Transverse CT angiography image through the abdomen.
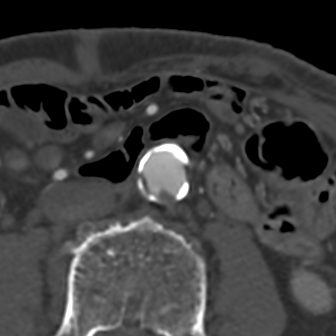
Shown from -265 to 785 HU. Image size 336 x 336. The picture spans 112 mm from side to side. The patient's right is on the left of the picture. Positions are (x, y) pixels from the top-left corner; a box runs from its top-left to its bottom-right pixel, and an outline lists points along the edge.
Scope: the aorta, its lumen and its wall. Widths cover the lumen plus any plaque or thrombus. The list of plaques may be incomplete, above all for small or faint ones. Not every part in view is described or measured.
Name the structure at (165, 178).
Lumen of the abdominal aorta.
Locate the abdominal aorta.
(137, 148)-(190, 203).
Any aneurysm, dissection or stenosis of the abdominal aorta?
No aneurysm, dissection or stenosis.
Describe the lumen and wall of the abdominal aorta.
Lumen: outline (161, 157) (174, 158) (188, 169) (188, 181) (182, 192) (170, 199) (145, 195) (137, 183) (137, 173) (144, 172) (153, 160). Calcified plaque: (152, 198), along the right posterior wall; (173, 148), on the anterior side; (184, 190), along the left posterior wall.
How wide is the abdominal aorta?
About 19 mm across.